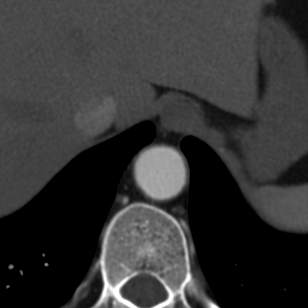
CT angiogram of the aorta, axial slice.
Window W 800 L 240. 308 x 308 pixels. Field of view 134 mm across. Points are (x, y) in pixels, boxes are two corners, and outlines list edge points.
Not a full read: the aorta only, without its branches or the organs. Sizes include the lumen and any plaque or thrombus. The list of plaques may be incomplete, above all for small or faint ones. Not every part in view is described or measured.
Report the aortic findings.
Aorta outline (151, 147) (169, 147) (184, 163) (184, 184) (170, 197) (151, 197) (135, 178) (135, 163) (139, 156): single lumen, without aneurysm or stenosis, about 23 mm across.